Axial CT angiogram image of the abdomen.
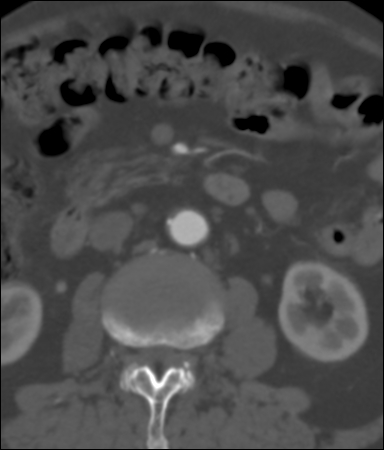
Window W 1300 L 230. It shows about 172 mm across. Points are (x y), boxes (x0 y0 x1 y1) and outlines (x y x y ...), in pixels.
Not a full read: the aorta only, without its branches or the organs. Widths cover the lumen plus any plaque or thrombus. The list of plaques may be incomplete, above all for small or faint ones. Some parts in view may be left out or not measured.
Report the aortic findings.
[{"segment": "abdominal aorta", "location": "(170 210 206 245)", "finding": "no aneurysm, dissection or stenosis", "size": "17 x 16 mm"}]